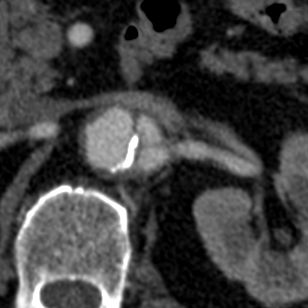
Axial CT angiography image of the aorta.
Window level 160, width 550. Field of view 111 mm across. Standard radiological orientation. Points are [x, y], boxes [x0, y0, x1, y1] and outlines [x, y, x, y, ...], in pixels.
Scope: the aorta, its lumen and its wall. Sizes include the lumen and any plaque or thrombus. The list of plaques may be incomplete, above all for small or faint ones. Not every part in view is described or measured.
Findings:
Aorta [87, 109, 166, 175]: dissected, with a true and a false lumen, 29 x 23 mm. True lumen: [108, 138], along the right wall. False lumen: [151, 156], along the left wall, about 220 HU. Wall calcification: [129, 157], on the posterior side.
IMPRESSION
Dissection of the aorta. Calcified plaque.